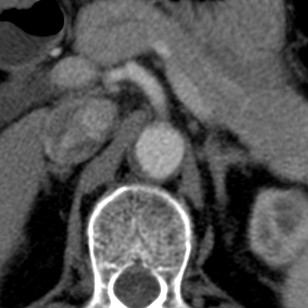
Transverse CT angiogram image through the abdomen.
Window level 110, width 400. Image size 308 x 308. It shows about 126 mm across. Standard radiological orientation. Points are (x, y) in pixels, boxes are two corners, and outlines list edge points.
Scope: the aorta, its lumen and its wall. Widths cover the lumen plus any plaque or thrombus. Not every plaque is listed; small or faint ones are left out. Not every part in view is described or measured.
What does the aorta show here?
Abdominal aorta: (136, 126)-(182, 176)
- finding: no aneurysm, dissection or stenosis
- size: diameter about 20 mm